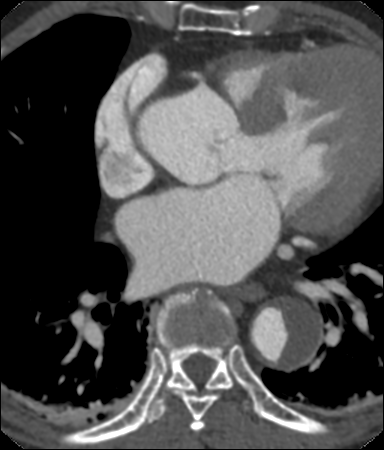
CT angiogram of the chest, axial slice.
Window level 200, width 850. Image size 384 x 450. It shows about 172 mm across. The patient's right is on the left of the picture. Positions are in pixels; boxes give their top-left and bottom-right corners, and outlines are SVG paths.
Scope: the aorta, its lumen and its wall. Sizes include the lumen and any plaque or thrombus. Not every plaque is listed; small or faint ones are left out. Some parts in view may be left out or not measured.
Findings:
Descending thoracic aorta outline M279 296L302 300L315 313L320 327L317 347L311 356L299 365L288 368L265 363L252 350L248 337L249 321L257 307L266 300Z: non-enhancing wall thickening beside a narrowed lumen, 32 x 32 mm. Patent lumen: outline M265 308H274L281 312L284 330L287 333L284 345L275 360L267 359L252 339L254 322Z, on the right side, 35% of the cross-section. Wall thickening: (x=302, y=329), on the left side, near 40 HU.
Conclusion:
Non-enhancing wall thickening of the descending thoracic aorta.